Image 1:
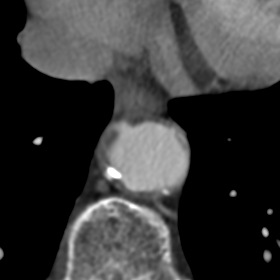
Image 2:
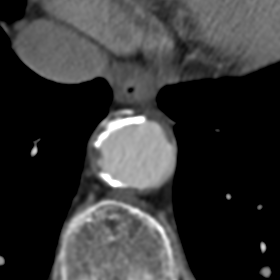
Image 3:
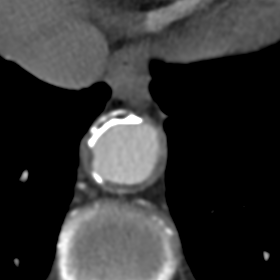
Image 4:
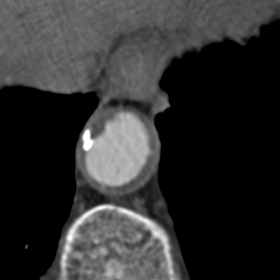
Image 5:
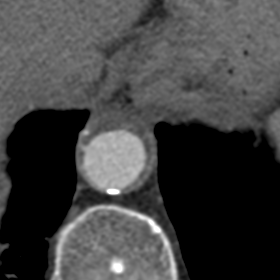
Axial CT angiography series of the aorta from top to bottom.
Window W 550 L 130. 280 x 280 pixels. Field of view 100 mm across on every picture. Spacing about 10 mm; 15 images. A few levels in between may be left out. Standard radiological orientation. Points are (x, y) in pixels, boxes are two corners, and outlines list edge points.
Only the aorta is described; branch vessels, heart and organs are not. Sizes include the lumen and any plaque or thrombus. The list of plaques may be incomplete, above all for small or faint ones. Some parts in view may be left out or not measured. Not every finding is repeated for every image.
Image 3. Aorta (79, 109)-(166, 191): mild dilatation, diameter about 30 mm. Patent lumen: (125, 154). Non-calcified wall material: (86, 155), on the right side; (160, 161), on the left side. Wall calcification: (98, 179), along the right posterior wall; (133, 119), along the anterior wall.
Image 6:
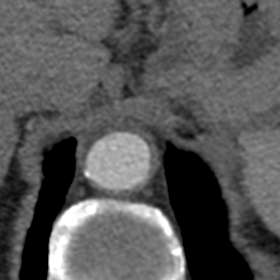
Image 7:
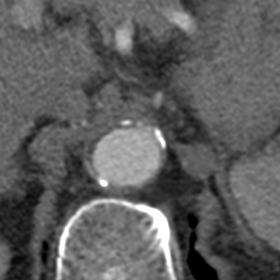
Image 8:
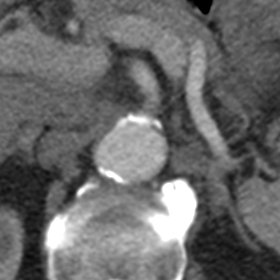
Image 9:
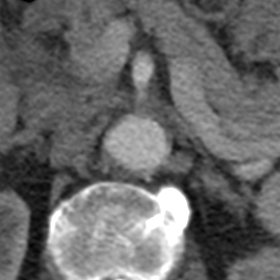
Image 8. Abdominal aorta (94, 115)-(164, 183): no aneurysm, dissection or stenosis, diameter about 25 mm. Patent lumen: (138, 151). Non-calcified wall material: (104, 131), on the right anterior side. Wall calcification: (110, 174), along the right posterior wall; (131, 118), along the anterior wall.
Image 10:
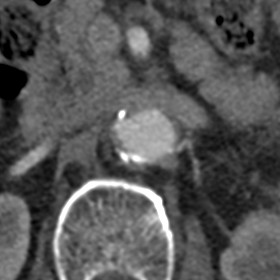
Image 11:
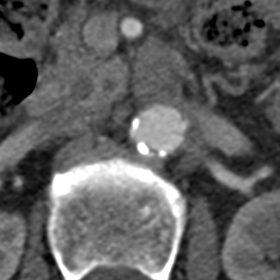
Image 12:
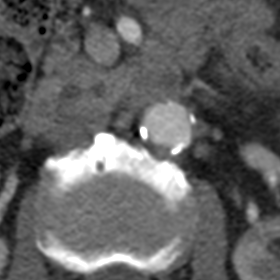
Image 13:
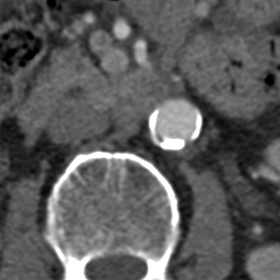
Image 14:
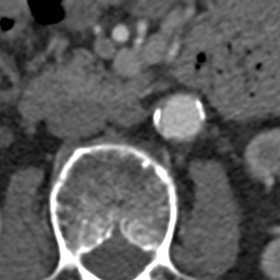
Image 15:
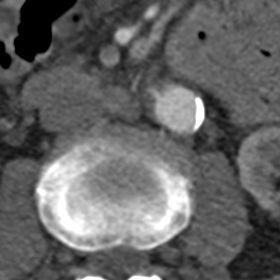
Image 15. Abdominal aorta (152, 87)-(204, 131): not aneurysmal, dissected or narrowed, short axis about 15 mm (oblique cut). Patent lumen: (176, 108). Wall calcification: (200, 114), along the left wall.
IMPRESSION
Mild dilatation of the aorta, seen from images 3 to 7. No dissection or stenosis on these images. Atherosclerosis, with calcified and non-calcified wall material.